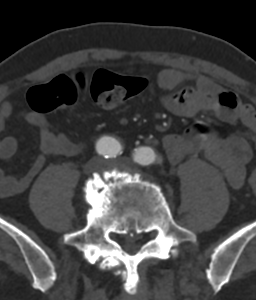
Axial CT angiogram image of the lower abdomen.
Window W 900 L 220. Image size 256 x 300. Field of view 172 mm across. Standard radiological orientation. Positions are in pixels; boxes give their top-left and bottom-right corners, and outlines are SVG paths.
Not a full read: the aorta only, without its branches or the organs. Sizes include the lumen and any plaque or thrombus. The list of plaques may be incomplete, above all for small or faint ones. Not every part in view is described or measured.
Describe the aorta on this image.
[{"segment": "right iliac artery", "location": "(x=114, y=148)", "finding": "no dissection or stenosis seen"},
{"segment": "left iliac artery", "location": "(x=137, y=153)", "finding": "no dissection or stenosis seen"}]